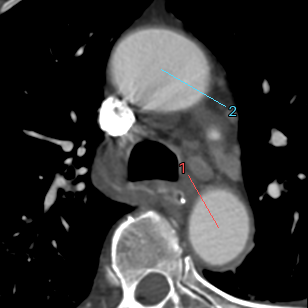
Axial CT angiography image of the chest.
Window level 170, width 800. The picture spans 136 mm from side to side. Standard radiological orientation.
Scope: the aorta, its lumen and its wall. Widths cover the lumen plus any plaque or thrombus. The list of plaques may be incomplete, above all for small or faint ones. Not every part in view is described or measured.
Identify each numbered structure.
1. Contrast-filled lumen of the descending aorta.
2. Contrast-filled lumen of the ascending aorta.
Borderline calibre of the ascending aorta.